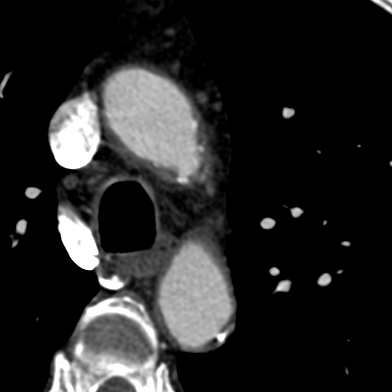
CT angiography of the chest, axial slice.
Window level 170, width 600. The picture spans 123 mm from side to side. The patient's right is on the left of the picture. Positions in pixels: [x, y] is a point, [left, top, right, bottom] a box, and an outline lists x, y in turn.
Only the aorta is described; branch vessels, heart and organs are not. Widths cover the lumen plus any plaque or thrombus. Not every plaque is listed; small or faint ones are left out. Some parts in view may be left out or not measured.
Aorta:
Ascending aorta [106, 69, 197, 173]: single lumen, without aneurysm or stenosis, short axis about 23 mm (oblique cut).
Descending thoracic aorta [160, 247, 229, 344]: no aneurysm, dissection or stenosis, short axis about 21 mm (oblique cut). Patent lumen: about 280 HU. Wall calcification: [221, 337], on the left posterior side.
Conclusion:
No aneurysm, dissection or stenosis here. Atherosclerosis, with calcified plaque.